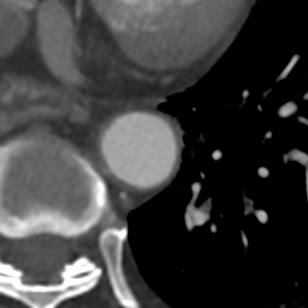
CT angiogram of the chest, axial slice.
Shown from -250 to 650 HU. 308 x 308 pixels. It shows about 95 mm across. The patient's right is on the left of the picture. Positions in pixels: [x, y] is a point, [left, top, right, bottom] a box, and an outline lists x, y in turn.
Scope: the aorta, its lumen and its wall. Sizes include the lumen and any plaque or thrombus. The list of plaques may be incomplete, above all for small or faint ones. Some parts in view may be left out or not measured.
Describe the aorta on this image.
Descending aorta outline [129, 112, 162, 118, 176, 140, 172, 171, 151, 187, 137, 187, 117, 178, 101, 154, 103, 132, 119, 116]: not aneurysmal, dissected or narrowed, diameter about 24 mm. Lumen: near 330 HU.